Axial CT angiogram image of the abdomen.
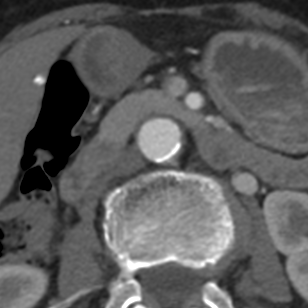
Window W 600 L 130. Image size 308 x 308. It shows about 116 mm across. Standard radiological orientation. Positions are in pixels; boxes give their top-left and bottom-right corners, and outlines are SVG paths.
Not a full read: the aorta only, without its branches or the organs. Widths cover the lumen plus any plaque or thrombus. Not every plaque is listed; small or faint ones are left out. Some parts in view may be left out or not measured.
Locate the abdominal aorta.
x1=141 y1=120 x2=179 y2=161.
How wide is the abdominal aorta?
Diameter about 15 mm.
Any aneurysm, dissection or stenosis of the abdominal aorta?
Not aneurysmal, dissected or narrowed.
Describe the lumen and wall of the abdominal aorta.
Patent lumen: near 260 HU. Wall calcification: (x=177, y=146), on the left posterior side.